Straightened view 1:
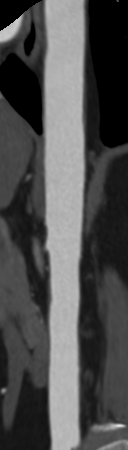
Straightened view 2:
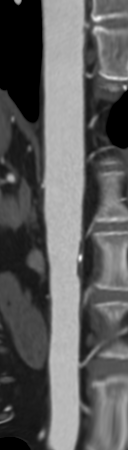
Straightened (curved planar) CT angiography reformats of the aorta in two planes at right angles.
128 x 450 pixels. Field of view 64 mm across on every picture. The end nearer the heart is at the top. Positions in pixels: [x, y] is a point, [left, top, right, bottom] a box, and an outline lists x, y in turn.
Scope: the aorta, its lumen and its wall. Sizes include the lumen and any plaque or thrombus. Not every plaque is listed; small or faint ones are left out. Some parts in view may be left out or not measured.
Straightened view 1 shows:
Aorta from the descending thoracic part to the abdominal part [42, 0, 86, 449]: single lumen, without aneurysm or stenosis, up to about 20 mm wide on this picture.
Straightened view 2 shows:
Aorta from the descending thoracic part to the abdominal part [42, 0, 87, 449]: no aneurysm, dissection or stenosis, up to about 21 mm wide on this picture. Wall calcification: [80, 257].
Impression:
No aneurysm, dissection or stenosis here. Atherosclerosis, with aortic wall calcification.